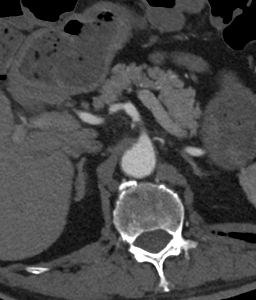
CT angiography of the aorta, axial slice.
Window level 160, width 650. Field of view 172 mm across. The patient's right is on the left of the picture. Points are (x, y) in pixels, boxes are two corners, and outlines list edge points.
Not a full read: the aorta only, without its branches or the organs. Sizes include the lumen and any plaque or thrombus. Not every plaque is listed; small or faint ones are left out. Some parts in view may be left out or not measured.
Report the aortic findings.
Aorta: (122, 142)-(154, 177)
- finding: not aneurysmal, dissected or narrowed
- size: measuring 25 by 22 mm